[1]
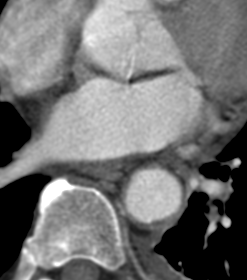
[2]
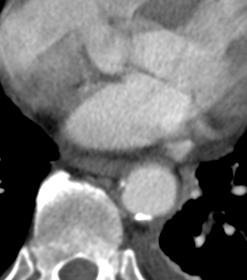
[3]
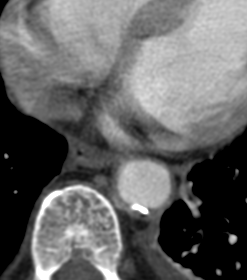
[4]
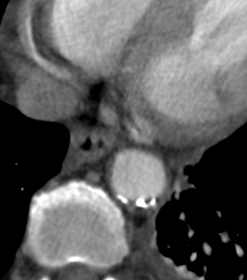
Consecutive axial CT angiography images running from head to feet.
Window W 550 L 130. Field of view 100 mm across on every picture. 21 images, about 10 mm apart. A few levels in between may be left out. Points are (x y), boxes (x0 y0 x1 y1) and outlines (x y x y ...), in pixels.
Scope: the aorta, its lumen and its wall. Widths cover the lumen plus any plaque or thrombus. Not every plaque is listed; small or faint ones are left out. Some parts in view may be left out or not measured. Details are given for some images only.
Image 4. Descending aorta (111 150 165 207): not aneurysmal, dissected or narrowed, 24 x 22 mm. Calcified plaque: (140 203), on the posterior side.
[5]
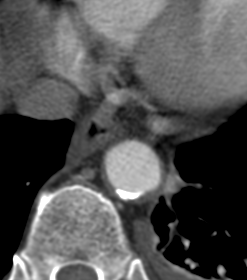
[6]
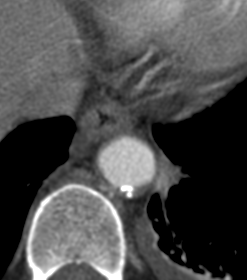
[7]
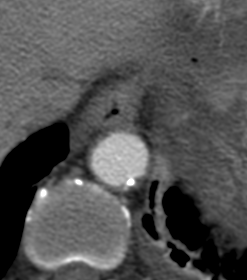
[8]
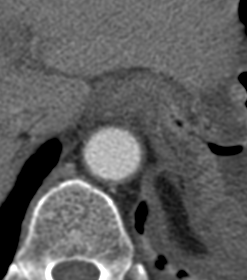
Image 5. Aorta (101 140 160 200): no aneurysm, dissection or stenosis, about 24 mm across. Calcified plaque: (123 194), on the posterior side.
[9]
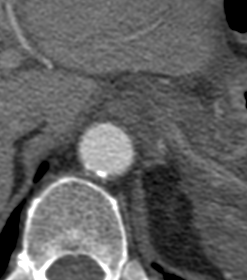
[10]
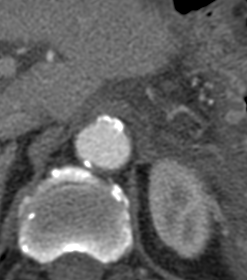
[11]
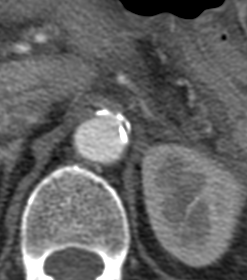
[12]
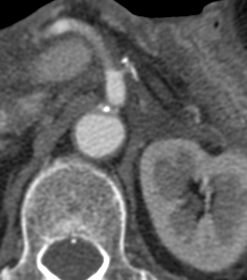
Image 9. Aorta (78 122 134 179): no aneurysm, dissection or stenosis, 23 x 22 mm. Calcified plaque: (100 173), on the posterior side.
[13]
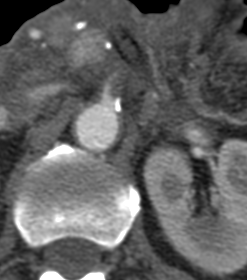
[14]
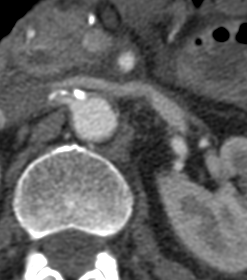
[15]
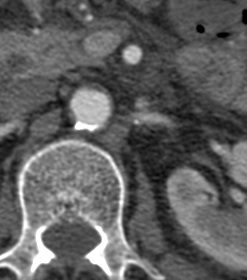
Image 13. Abdominal aorta (75 100 119 151): no aneurysm, dissection or stenosis, about 17 mm wide, cut at a slant. Calcified plaque: (117 107), along the left anterior wall.
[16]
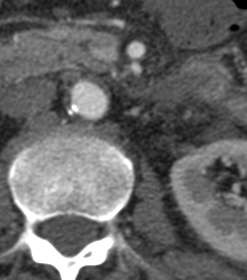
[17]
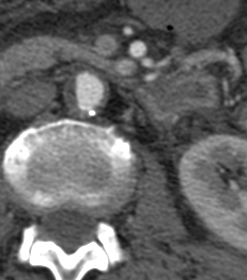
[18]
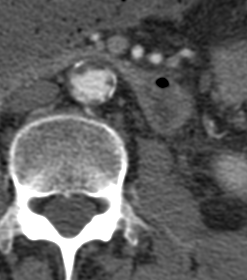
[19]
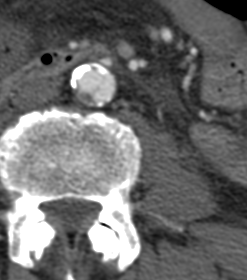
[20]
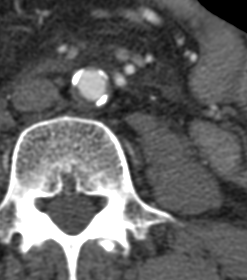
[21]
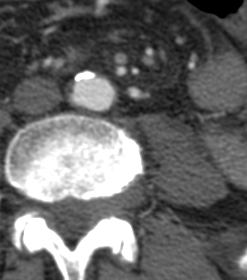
Image 21. Abdominal aorta (68 72 115 111): no aneurysm, dissection or stenosis, about 15 mm wide, cut at a slant. Calcified plaque: (79 76), on the right anterior side.
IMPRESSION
No aneurysm, dissection or stenosis on these images. Calcified and non-calcified wall material.